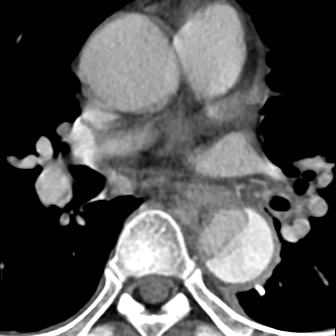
Axial CT angiogram image of the chest.
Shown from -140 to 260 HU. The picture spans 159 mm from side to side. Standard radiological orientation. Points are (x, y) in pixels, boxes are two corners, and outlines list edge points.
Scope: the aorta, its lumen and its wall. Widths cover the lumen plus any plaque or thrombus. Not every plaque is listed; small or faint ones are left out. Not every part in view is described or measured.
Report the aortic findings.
Proximal ascending aorta: outline (129, 15) (144, 17) (160, 32) (172, 50) (177, 69) (177, 83) (174, 88) (160, 99) (147, 103) (138, 102) (97, 85) (82, 74) (82, 59) (92, 39) (108, 24)
- finding: slightly wide (borderline), with no dissection or stenosis
- size: short axis about 39 mm (oblique cut)
Descending thoracic aorta: outline (243, 207) (254, 210) (267, 223) (276, 236) (276, 241) (273, 256) (266, 270) (251, 280) (232, 283) (217, 277) (206, 266) (207, 254) (202, 247) (202, 233) (219, 210)
- finding: dissection
- size: 36 x 35 mm
- true lumen: outline (231, 209) (242, 213) (243, 226) (234, 236) (226, 240) (216, 253) (207, 253) (203, 248) (202, 233) (206, 228) (210, 228) (216, 213), on the right anterior side, about 140 HU
- false lumen: outline (244, 207) (254, 210) (270, 227) (275, 235) (274, 252) (267, 268) (257, 277) (243, 283) (232, 283) (217, 277) (206, 266) (206, 261) (222, 250) (244, 226) (244, 221) (247, 219) (247, 215) (243, 212), on the left posterior side, near 210 HU
The ascending aorta is spared here and on the rest of the scan: Stanford type B.